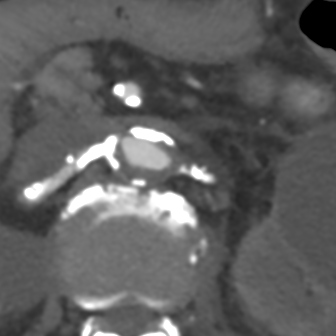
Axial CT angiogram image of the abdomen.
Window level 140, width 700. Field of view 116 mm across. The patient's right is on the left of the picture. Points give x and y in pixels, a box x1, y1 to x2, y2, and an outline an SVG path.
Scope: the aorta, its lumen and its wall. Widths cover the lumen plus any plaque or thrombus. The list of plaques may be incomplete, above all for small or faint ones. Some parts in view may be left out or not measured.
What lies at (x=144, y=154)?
Contrast-filled lumen of the abdominal aorta.
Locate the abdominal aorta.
Outline M135 125L159 129L175 141L179 151L177 170L159 184H149L139 176H124L108 162L110 140Z.
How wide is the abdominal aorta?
Measuring 25 by 19 mm.
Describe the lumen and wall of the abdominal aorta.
Contrast-filled lumen: (x=144, y=154), 35% of the cross-section. Non-calcified plaque or thrombus: (x=153, y=176), on the posterior side, about 60 HU. Wall calcification: (x=110, y=145), on the right side; (x=152, y=136), on the anterior side.
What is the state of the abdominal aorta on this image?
Luminal narrowing.